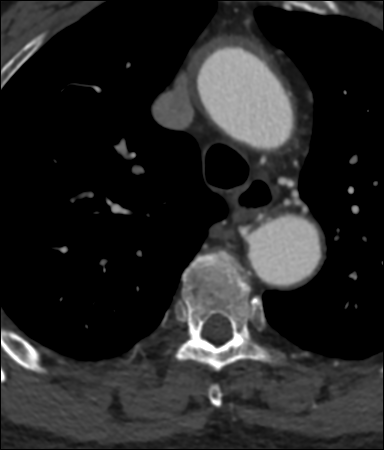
Transverse CT angiography image through the chest.
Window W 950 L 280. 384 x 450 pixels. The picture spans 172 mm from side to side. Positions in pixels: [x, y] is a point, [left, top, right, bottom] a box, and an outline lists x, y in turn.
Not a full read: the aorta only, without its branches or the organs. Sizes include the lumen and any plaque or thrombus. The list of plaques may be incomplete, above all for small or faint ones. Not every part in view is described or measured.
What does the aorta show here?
Ascending aorta: [188, 36, 291, 147]
- finding: borderline in width, below aneurysm size; no dissection or stenosis
- size: about 39 mm wide, cut at a slant
- contrast-filled lumen: outline [226, 47, 242, 48, 264, 62, 287, 95, 291, 109, 291, 130, 288, 137, 277, 147, 256, 147, 237, 140, 212, 119, 201, 101, 197, 82, 201, 66, 208, 56]
- non-calcified wall material: [205, 51], on the right anterior side; [279, 76], on the left anterior side
Descending aorta: [248, 216, 320, 285]
- finding: wider than usual
- size: measuring 33 by 31 mm
- contrast-filled lumen: near 430 HU